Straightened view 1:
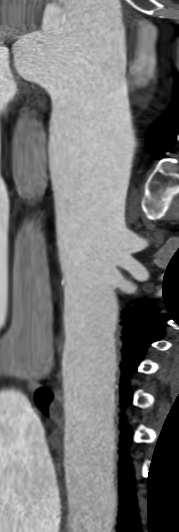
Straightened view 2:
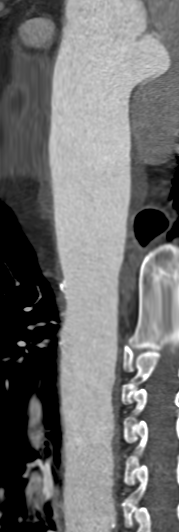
CT angiography: the aorta straightened along its center line, two perpendicular views.
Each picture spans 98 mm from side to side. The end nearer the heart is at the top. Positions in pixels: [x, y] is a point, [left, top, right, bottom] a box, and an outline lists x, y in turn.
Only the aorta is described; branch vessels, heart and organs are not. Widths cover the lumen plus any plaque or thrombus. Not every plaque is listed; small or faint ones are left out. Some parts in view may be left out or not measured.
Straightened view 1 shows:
Aorta from the ascending part to the descending thoracic part outline [54, 0, 118, 0, 124, 28, 135, 146, 124, 199, 124, 223, 131, 231, 118, 260, 121, 292, 114, 292, 120, 359, 113, 400, 118, 418, 111, 531, 69, 531, 65, 308, 48, 153, 52, 99, 43, 86, 16, 71, 13, 59, 16, 37, 39, 30, 45, 6]: dilated in the ascending part, up to about 51 mm wide on this picture. Non-calcified wall material: [118, 358].
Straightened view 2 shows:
Aorta from the ascending part to the descending thoracic part [48, 0, 140, 531]: mild dilatation in the ascending part and in the arch, up to about 44 mm wide on this picture. Non-calcified wall material: [61, 301]; [114, 401]. Wall calcification: [61, 286]; [113, 525].
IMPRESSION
Dilatation of the ascending aorta. Mild dilatation of the ascending aorta and aortic arch. Atherosclerosis, with calcified and non-calcified wall material.